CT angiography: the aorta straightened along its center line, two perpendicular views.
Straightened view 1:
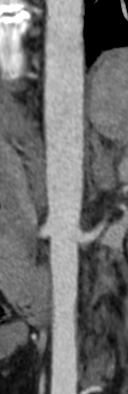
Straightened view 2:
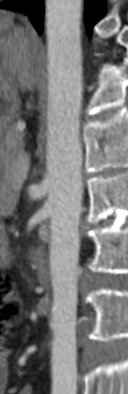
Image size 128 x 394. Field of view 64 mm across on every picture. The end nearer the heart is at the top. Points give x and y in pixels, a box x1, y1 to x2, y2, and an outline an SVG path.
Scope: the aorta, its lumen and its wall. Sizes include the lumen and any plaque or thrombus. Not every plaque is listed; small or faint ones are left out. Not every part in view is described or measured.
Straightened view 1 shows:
[{"segment": "aorta from the descending thoracic part to the abdominal part", "location": "outline M47 0H80L82 155L78 235L75 245V300L72 310L75 393H52L54 311L56 307L51 262L52 237L47 222L50 213L45 112L47 104L45 98L46 44L50 17Z", "finding": "not aneurysmal, dissected or narrowed", "size": "greatest width here about 18 mm"}]
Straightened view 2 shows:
[{"segment": "aorta from the descending thoracic part to the abdominal part", "location": "outline M48 0H79L80 6L81 91L77 128L81 150V195L76 225L75 393H53L55 334L51 323L55 302L51 270L52 229L47 205L49 193L45 186L49 171Z", "finding": "single lumen, without aneurysm or stenosis", "size": "greatest width here about 18 mm"}]
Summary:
No aneurysm, dissection or stenosis here.